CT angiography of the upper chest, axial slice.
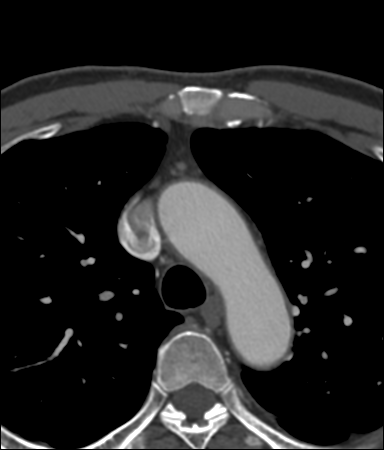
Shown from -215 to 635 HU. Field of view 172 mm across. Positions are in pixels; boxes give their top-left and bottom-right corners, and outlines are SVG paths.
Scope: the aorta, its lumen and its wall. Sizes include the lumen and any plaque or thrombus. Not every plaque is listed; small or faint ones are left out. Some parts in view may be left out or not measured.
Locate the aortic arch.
Outline M177 183L203 185L219 195L236 212L245 225L264 267L276 283L288 318V340L282 355L272 362L252 363L240 353L230 334L227 305L221 289L170 241L159 216V200L170 186Z.
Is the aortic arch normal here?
Unremarkable.
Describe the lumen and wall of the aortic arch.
Patent lumen: about 320 HU.
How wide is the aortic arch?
Cut lengthwise, about 30 mm wide.